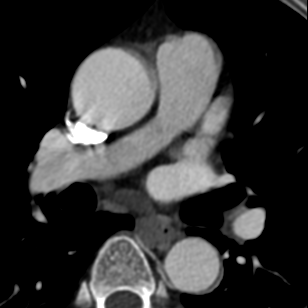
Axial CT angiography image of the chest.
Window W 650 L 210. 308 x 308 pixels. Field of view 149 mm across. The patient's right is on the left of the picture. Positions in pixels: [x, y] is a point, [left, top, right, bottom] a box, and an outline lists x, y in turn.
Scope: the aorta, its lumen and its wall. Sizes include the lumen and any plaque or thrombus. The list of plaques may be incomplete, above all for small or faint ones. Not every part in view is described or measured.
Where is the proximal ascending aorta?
[72, 49, 154, 132].
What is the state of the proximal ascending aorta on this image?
Mildly dilated; no dissection or stenosis.
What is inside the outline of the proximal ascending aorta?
Lumen: about 330 HU.
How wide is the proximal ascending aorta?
About 40 mm across.
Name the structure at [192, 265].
Lumen of the descending aorta.
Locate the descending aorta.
[165, 238, 218, 290].
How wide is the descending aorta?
Diameter about 26 mm.
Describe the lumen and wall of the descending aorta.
Lumen: near 300 HU.
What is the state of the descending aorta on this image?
Not aneurysmal, dissected or narrowed.